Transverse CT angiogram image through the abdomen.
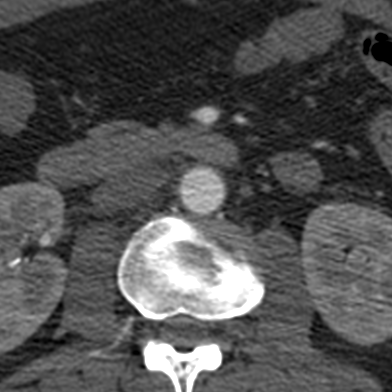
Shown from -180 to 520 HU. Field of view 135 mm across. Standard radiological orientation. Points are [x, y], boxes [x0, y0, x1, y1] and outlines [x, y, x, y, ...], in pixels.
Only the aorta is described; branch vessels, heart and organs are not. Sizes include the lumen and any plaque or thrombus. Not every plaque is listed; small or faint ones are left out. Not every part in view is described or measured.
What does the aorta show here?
Abdominal aorta [181, 169, 223, 212]: not aneurysmal, dissected or narrowed, about 15 mm across. Contrast-filled lumen: about 290 HU.